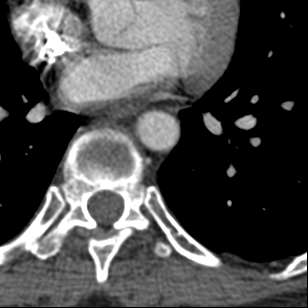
CT angiography of the chest, axial slice.
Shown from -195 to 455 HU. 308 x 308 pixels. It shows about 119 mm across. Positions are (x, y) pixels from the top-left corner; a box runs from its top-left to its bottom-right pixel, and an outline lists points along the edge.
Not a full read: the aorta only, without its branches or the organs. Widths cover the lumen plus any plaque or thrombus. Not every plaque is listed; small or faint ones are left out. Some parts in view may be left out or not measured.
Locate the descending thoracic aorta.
(137, 111)-(177, 150).
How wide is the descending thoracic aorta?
16 x 15 mm.
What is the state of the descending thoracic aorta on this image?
Not aneurysmal, dissected or narrowed.
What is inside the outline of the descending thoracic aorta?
Patent lumen: about 250 HU.